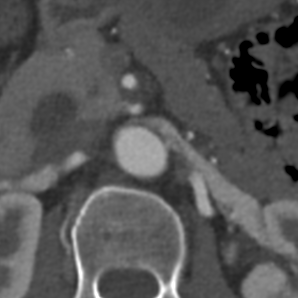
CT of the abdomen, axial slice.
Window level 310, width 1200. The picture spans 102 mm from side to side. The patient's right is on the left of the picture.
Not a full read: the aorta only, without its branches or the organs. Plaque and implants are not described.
In view: abdominal aorta.
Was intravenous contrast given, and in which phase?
Contrast-enhanced, arterial phase. Attenuation in the aorta is near 490 HU.
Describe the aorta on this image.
No aneurysm or dissection.